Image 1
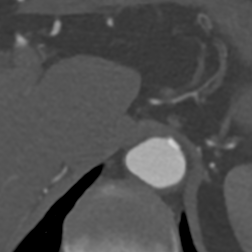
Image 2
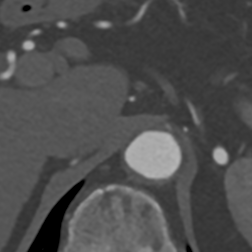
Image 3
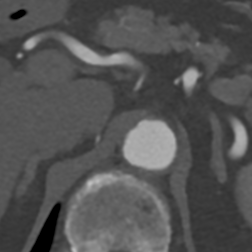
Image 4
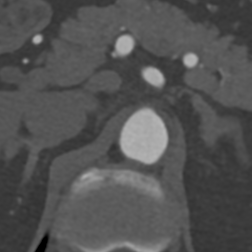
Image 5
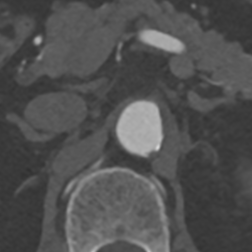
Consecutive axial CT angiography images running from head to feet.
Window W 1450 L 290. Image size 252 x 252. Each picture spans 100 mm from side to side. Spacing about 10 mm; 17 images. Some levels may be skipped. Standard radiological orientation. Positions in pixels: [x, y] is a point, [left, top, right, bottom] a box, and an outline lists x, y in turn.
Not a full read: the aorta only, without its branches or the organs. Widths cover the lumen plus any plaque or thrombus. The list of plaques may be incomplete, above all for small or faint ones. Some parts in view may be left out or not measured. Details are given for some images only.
Image 5. Aorta [118, 102, 160, 155]: not aneurysmal, dissected or narrowed, short axis about 17 mm (oblique cut). Calcified plaque: [157, 146], along the left posterior wall.
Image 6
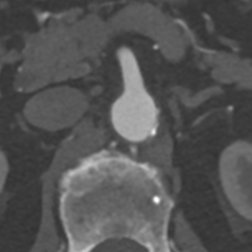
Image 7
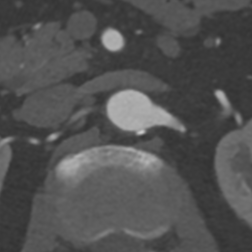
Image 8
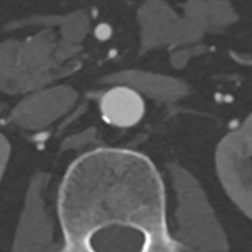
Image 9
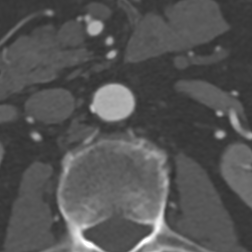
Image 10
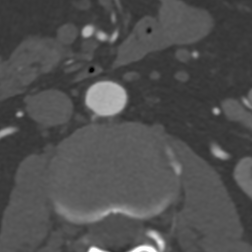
Image 9. Abdominal aorta [92, 85, 132, 119]: no aneurysm, dissection or stenosis, 17 x 14 mm.
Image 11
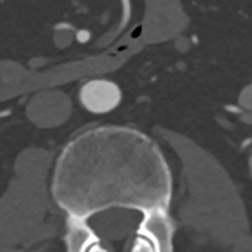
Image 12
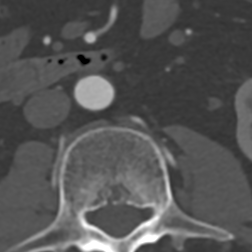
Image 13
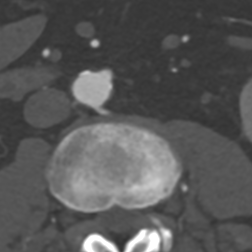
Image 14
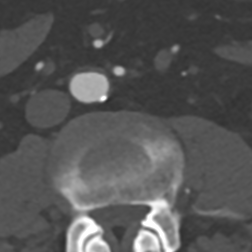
Image 12. Abdominal aorta [75, 76, 111, 109]: not aneurysmal, dissected or narrowed, about 14 mm across.
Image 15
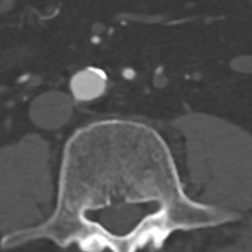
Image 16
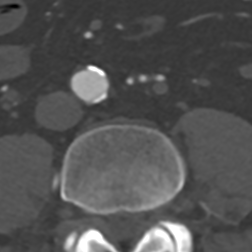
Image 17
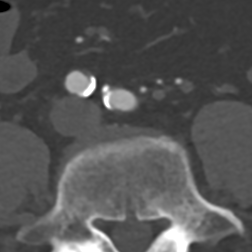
Image 17. Right iliac artery [67, 73, 95, 97]: not aneurysmal, dissected or narrowed, about 9 mm wide, cut at a slant. Patent lumen: [76, 83]. Calcified plaque: [88, 91], on the left posterior side.
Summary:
No aneurysm, dissection or stenosis on these images. Atherosclerosis, with calcified and non-calcified wall material.